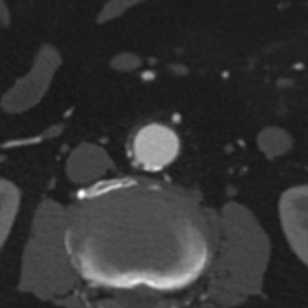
Transverse CT angiogram image through the abdomen.
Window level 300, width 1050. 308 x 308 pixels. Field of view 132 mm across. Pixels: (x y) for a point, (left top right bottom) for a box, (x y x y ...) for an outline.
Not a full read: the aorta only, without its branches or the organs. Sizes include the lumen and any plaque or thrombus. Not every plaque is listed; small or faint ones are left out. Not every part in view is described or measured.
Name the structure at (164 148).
Lumen of the abdominal aorta.
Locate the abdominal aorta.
(126 122 179 171).
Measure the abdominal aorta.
Measuring 23 by 21 mm.
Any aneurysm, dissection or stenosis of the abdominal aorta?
No aneurysm, dissection or stenosis.
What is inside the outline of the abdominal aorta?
Lumen: near 450 HU. Wall calcification: (156 168), along the posterior wall.